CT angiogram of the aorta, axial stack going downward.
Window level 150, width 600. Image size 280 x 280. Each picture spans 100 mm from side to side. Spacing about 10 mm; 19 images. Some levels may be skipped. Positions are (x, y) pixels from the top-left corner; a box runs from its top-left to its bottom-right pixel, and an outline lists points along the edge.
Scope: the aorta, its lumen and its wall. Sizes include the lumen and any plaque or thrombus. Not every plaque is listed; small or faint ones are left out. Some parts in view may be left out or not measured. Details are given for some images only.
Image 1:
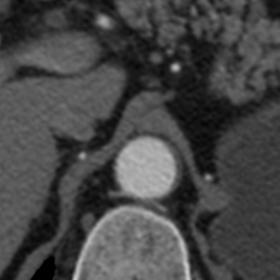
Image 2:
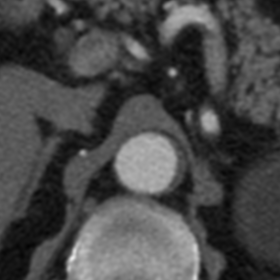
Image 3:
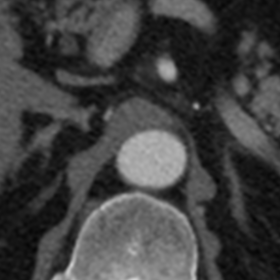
Image 2. Aorta (117, 133)-(182, 191): not aneurysmal, dissected or narrowed, 24 x 21 mm. Non-calcified plaque or thrombus: (179, 169), on the left side.
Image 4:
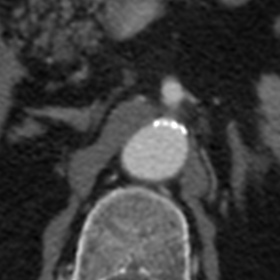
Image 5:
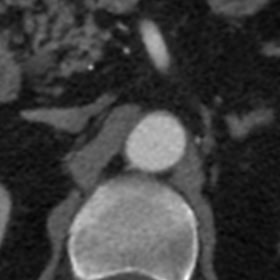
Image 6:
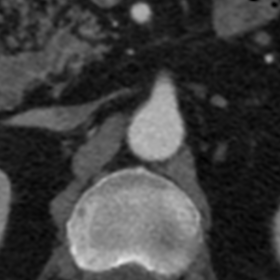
Image 4. Aorta (123, 117)-(186, 179): single lumen, without aneurysm or stenosis, short axis about 20 mm (oblique cut). Calcified plaque: (174, 125), along the anterior wall.
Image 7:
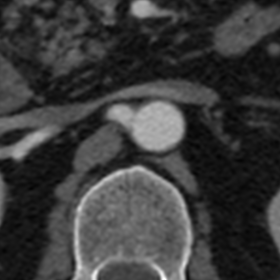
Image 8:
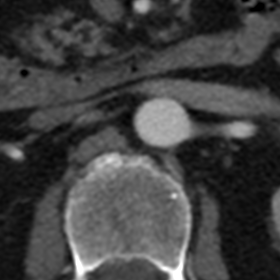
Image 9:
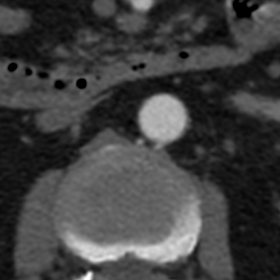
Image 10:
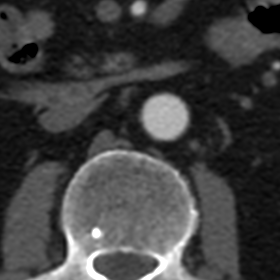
Image 7. Abdominal aorta (123, 102)-(182, 149): not aneurysmal, dissected or narrowed, measuring 21 by 17 mm.
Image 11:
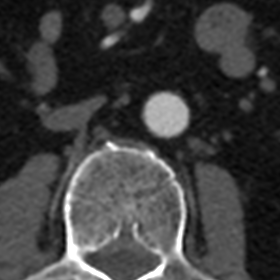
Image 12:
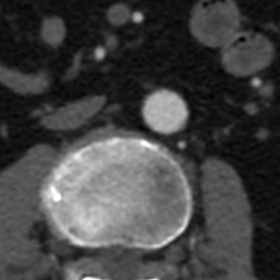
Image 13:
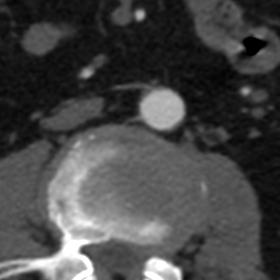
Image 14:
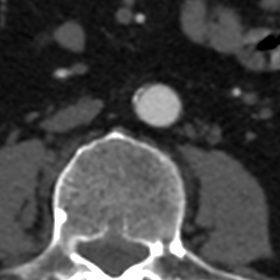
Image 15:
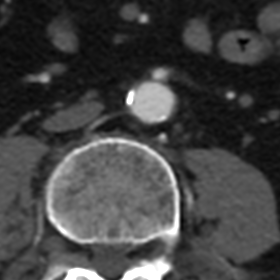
Image 14. Abdominal aorta (134, 87)-(178, 125): not aneurysmal, dissected or narrowed, measuring 17 by 14 mm.
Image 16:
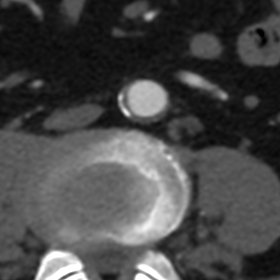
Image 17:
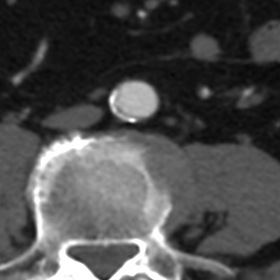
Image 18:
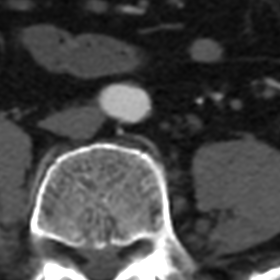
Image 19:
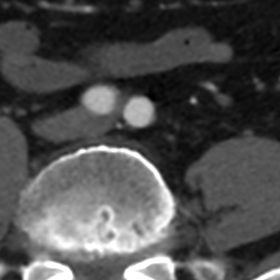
Image 19. Right iliac artery (86, 88)-(115, 114): no aneurysm, dissection or stenosis, short axis about 10 mm (oblique cut). Left iliac artery (125, 98)-(152, 125): single lumen, without aneurysm or stenosis, diameter about 10 mm.
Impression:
No aneurysm, dissection or stenosis on these images. Atherosclerosis, with calcified and non-calcified wall material.